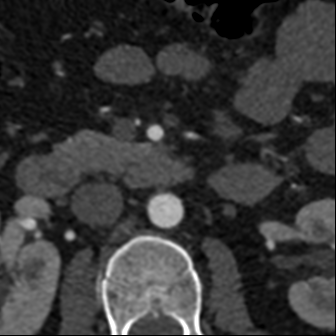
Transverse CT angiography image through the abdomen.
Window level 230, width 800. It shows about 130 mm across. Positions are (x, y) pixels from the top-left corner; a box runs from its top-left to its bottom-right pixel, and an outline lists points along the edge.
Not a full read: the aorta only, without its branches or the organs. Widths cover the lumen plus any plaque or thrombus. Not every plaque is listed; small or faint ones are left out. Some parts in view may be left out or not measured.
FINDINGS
Abdominal aorta (150, 194)-(181, 226): unremarkable, about 13 mm across. Patent lumen: near 380 HU.
Summary:
Normal aorta here.